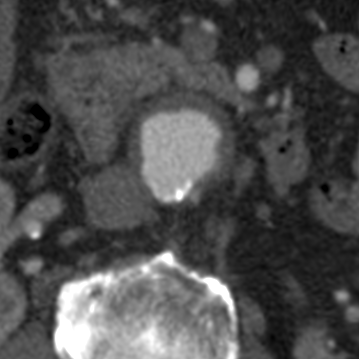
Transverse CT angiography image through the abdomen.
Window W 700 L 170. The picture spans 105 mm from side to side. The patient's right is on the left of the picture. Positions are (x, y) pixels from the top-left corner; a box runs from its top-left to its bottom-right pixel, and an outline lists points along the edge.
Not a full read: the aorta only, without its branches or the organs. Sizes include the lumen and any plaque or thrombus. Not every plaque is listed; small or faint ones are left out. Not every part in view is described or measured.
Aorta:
Abdominal aorta (135, 97)-(228, 204): aneurysm, measuring 31 by 27 mm. Patent lumen: (177, 148). Non-calcified wall material: (139, 155), on the right side; (180, 105), along the left anterior wall. Calcified plaque: (179, 195), along the posterior wall.
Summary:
Aneurysm of the abdominal aorta. Calcified and non-calcified wall material.